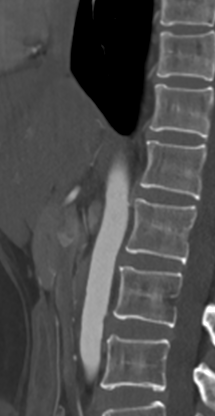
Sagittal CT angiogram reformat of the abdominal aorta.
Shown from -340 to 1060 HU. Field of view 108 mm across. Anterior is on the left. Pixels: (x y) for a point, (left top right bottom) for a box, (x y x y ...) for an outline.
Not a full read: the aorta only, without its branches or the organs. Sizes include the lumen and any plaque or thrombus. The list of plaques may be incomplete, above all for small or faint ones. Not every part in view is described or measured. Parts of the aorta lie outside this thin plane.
FINDINGS
Abdominal aorta outline (113 170 121 170 126 181 126 224 112 265 107 302 101 320 97 362 84 362 81 354 82 316 88 293 93 254 105 214 106 190): not aneurysmal, dissected or narrowed, greatest width here about 12 mm.
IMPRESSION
No aneurysm, dissection or stenosis here.